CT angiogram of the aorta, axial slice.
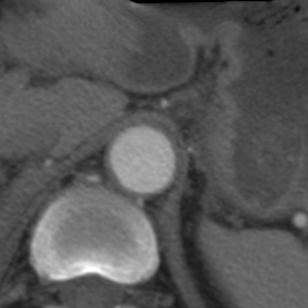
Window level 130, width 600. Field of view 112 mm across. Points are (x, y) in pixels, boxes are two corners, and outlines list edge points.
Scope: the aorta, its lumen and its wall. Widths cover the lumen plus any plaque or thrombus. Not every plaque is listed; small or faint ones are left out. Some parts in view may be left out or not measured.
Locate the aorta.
(110, 126)-(174, 192).
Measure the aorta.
Diameter about 24 mm.
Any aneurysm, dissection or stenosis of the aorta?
Not aneurysmal, dissected or narrowed.
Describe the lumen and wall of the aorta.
Lumen: near 210 HU.